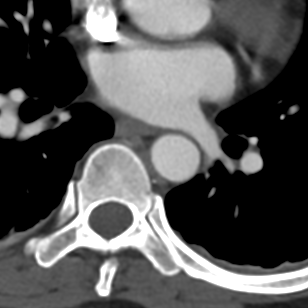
Axial CT angiography image of the chest.
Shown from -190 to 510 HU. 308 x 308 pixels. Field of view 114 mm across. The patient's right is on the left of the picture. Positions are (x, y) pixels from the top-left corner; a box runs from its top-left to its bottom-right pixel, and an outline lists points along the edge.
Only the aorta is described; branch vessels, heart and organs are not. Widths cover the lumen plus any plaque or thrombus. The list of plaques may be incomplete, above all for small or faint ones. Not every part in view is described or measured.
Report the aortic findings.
Descending aorta (148, 133)-(200, 181): no aneurysm, dissection or stenosis, measuring 20 by 18 mm. Contrast-filled lumen: near 320 HU.